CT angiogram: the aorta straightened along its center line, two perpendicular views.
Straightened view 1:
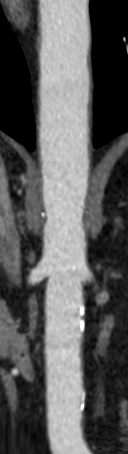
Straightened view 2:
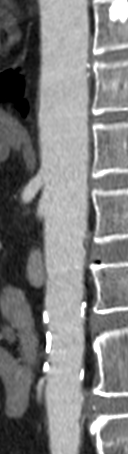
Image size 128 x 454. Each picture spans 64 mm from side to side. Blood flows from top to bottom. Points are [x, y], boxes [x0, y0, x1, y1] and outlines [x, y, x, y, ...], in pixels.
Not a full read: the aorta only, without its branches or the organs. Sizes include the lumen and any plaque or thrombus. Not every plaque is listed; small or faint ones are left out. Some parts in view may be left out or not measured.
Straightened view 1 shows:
Aorta from the descending thoracic part to the abdominal part [39, 0, 87, 453]: no aneurysm, dissection or stenosis, up to about 23 mm wide on this picture. Wall calcification: [82, 311]; [82, 325]; [82, 406].
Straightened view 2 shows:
Aorta from the descending thoracic part to the abdominal part [35, 0, 89, 453]: no aneurysm, dissection or stenosis, up to about 24 mm wide on this picture. Wall calcification: [45, 318]; [48, 336]; [83, 305].
Impression:
No aneurysm, dissection or stenosis here. Atherosclerosis, with calcified plaque.